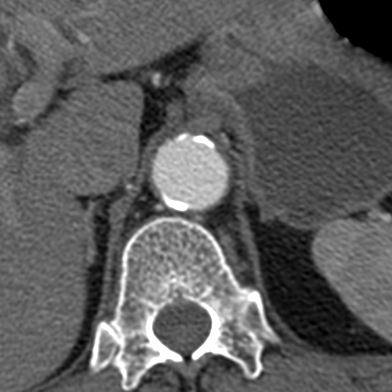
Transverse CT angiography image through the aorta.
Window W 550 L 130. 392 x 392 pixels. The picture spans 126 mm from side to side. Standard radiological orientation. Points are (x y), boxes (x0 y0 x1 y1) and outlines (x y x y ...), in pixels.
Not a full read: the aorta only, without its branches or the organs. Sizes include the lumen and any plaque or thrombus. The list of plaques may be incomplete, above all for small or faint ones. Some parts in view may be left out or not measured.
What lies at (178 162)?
Patent lumen of the aorta.
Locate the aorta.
(152 134 228 210).
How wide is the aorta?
25 x 24 mm.
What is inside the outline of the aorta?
Patent lumen: about 260 HU. Calcified plaque: (181 206), on the right posterior side; (182 137), along the anterior wall; (201 139), on the left anterior side.
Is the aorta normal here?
Not aneurysmal, dissected or narrowed.